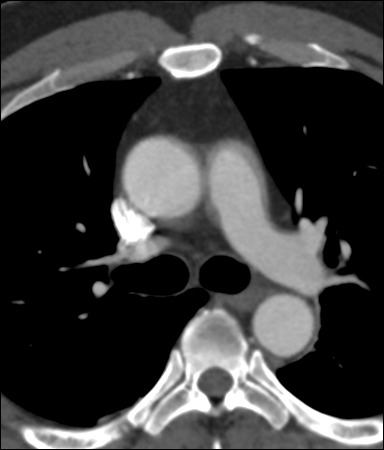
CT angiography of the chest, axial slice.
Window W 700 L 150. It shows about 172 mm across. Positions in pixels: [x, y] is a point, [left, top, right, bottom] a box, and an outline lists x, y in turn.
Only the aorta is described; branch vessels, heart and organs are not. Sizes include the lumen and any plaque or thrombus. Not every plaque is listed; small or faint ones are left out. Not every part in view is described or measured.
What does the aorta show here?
Ascending aorta: outline [148, 140, 167, 140, 171, 144, 176, 144, 197, 167, 197, 197, 187, 210, 177, 215, 147, 215, 129, 198, 126, 191, 125, 168, 128, 157, 141, 143]
- finding: no aneurysm, dissection or stenosis
- size: diameter about 34 mm
- patent lumen: near 300 HU
Descending aorta: outline [276, 296, 289, 296, 300, 300, 311, 315, 311, 333, 306, 343, 290, 354, 277, 354, 270, 350, 255, 333, 258, 309, 268, 299]
- finding: unremarkable
- size: 27 x 26 mm